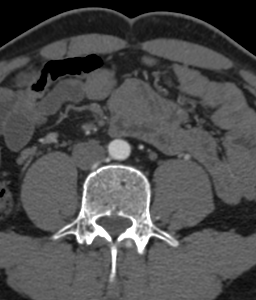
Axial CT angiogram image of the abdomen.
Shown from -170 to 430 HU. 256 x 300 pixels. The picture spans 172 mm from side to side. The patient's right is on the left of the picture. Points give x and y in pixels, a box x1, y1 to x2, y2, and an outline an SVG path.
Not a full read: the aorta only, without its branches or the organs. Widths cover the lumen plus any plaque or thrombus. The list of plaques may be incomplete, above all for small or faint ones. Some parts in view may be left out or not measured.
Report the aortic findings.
Abdominal aorta x1=109 y1=140 x2=129 y2=158: normal, about 14 mm across. Lumen: near 260 HU.